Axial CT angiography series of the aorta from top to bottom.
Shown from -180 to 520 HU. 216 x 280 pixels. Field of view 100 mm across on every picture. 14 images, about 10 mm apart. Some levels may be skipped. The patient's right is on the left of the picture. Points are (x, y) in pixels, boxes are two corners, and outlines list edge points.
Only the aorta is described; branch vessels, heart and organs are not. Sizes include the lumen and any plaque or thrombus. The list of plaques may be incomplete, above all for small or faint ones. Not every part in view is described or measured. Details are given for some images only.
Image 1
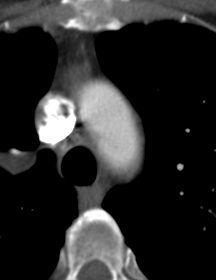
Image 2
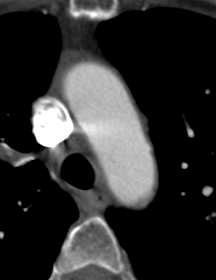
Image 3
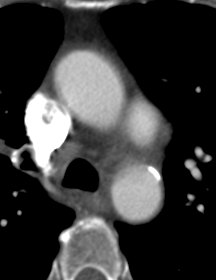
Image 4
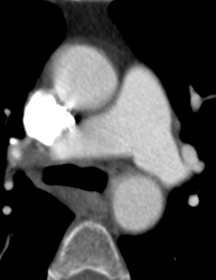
Image 1. Aortic arch outline (90, 84) (105, 84) (112, 88) (121, 97) (128, 110) (135, 131) (136, 151) (135, 156) (126, 165) (116, 165) (98, 147) (100, 134) (91, 129) (87, 121) (80, 117) (80, 98): single lumen, without aneurysm or stenosis, seen along its length, about 19 mm in width.
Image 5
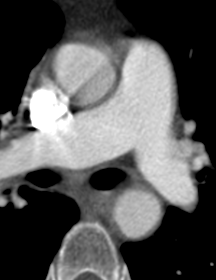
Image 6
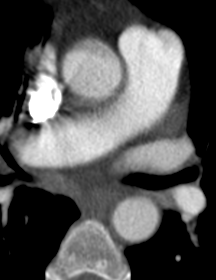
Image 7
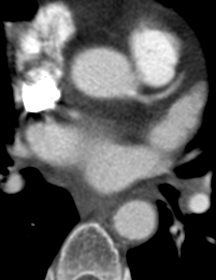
Image 6. Ascending aorta outline (87, 43) (100, 43) (105, 46) (118, 59) (121, 71) (118, 85) (106, 97) (100, 99) (76, 93) (62, 75) (62, 65) (67, 56): not aneurysmal, dissected or narrowed, about 26 mm across. Descending thoracic aorta outline (124, 201) (147, 201) (155, 208) (157, 221) (146, 236) (126, 239) (116, 230) (114, 211): single lumen, without aneurysm or stenosis, about 19 mm across.
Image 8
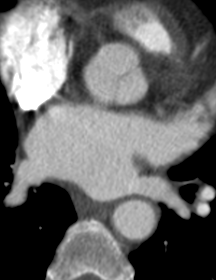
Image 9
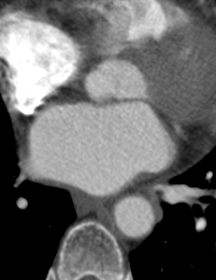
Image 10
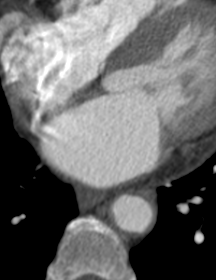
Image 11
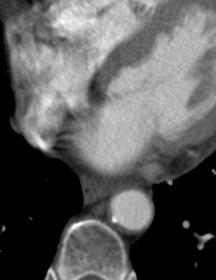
Image 10. Descending thoracic aorta outline (122, 196) (135, 196) (147, 204) (149, 220) (142, 230) (127, 230) (117, 224) (114, 204): not aneurysmal, dissected or narrowed, diameter about 17 mm.
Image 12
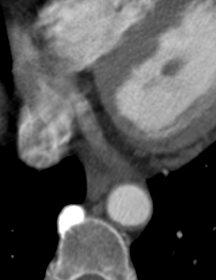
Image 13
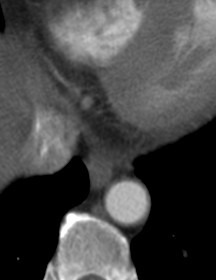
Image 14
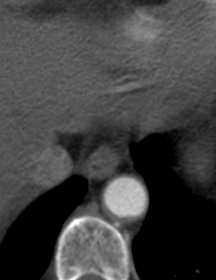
Image 13. Aorta outline (123, 182) (135, 183) (145, 195) (144, 211) (132, 221) (119, 220) (107, 208) (110, 191) (118, 183): not aneurysmal, dissected or narrowed, measuring 19 by 18 mm.
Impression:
No aneurysm, dissection or stenosis on these images. Atherosclerosis, with calcified plaque and non-calcified plaque or thrombus.